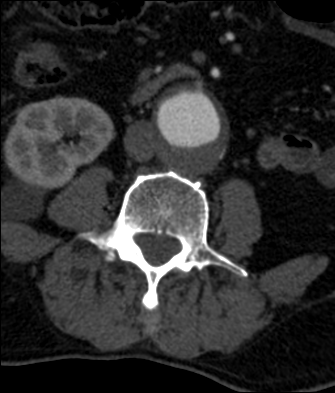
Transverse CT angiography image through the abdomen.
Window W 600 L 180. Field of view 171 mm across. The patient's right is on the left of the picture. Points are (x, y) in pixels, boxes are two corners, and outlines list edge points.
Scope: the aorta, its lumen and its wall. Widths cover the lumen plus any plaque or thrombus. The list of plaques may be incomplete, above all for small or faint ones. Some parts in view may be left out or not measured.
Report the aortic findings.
Abdominal aorta: (151, 85)-(227, 172)
- finding: aneurysmal
- size: 46 x 39 mm
- patent lumen: outline (183, 93) (202, 94) (211, 103) (218, 118) (218, 131) (213, 139) (188, 146) (171, 143) (162, 132) (159, 125) (160, 107) (166, 101)
- non-calcified plaque or thrombus: (190, 158), nearly circumferential